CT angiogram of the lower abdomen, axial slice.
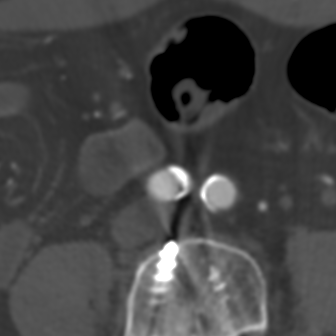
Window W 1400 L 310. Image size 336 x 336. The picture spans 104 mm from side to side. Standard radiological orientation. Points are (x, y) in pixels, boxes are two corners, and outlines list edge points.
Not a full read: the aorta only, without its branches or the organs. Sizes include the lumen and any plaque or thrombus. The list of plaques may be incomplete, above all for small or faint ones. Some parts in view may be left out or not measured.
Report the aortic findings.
Right iliac artery: (148, 170)-(176, 202)
- finding: no aneurysm, dissection or stenosis
- size: about 9 mm wide, cut at a slant
- lumen: near 580 HU
Left iliac artery: (221, 191)
- finding: no dissection or stenosis seen